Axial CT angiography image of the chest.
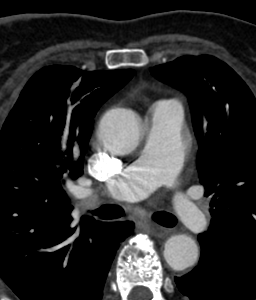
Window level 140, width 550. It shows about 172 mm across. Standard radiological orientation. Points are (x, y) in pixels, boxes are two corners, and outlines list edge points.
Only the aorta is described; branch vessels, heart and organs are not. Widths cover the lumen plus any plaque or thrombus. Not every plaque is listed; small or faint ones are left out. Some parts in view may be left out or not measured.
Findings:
Ascending aorta (98, 108)-(145, 155): single lumen, without aneurysm or stenosis, diameter about 32 mm. Contrast-filled lumen: near 250 HU.
Descending aorta (162, 234)-(197, 270): no aneurysm, dissection or stenosis, measuring 25 by 24 mm. Contrast-filled lumen: near 240 HU.
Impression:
No aneurysm, dissection or stenosis here.